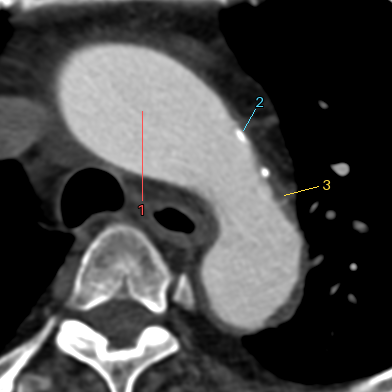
Transverse CT angiogram image through the upper chest.
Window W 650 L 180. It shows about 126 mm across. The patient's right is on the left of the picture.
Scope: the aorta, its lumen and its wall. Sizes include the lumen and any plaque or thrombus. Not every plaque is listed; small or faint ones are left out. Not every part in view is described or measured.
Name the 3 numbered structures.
1. Contrast-filled lumen of the aortic arch.
2. Calcified plaque in the aortic arch.
3. Non-calcified plaque or thrombus in the aortic arch.
Mild dilatation of the aortic arch. Atherosclerosis, with calcified and non-calcified wall material.